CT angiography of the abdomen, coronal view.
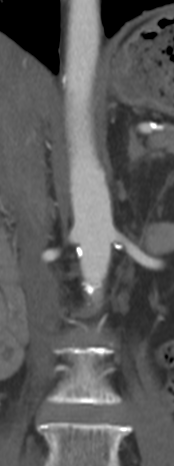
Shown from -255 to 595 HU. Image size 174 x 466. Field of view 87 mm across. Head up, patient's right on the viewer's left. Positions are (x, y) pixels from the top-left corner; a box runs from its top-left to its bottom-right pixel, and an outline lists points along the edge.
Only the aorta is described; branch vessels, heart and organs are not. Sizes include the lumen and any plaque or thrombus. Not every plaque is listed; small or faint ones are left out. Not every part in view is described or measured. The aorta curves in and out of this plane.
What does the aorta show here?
[{"segment": "aorta from the descending thoracic part to the abdominal part", "location": "outline (72, 0) (95, 0) (97, 54) (87, 116) (90, 141) (107, 187) (111, 224) (117, 234) (114, 242) (118, 243) (109, 252) (101, 281) (103, 296) (99, 299) (94, 299) (83, 289) (81, 258) (77, 255) (79, 244) (73, 229) (70, 106) (63, 83) (68, 71)", "finding": "single lumen, without aneurysm or stenosis", "size": "up to about 19 mm wide on this picture", "calcified plaque": "(79, 251); (90, 290); (116, 246)"}]